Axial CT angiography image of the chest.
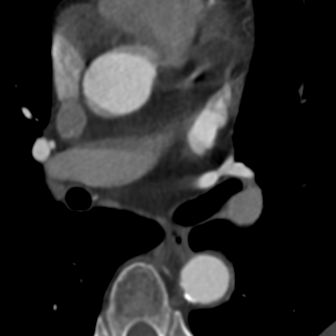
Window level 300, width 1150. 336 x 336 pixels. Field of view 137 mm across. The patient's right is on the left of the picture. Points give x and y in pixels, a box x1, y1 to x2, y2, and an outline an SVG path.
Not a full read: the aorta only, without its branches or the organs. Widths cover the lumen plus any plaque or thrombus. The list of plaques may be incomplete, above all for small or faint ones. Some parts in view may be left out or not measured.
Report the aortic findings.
Ascending aorta: x1=83 y1=46 x2=156 y2=114
- finding: not aneurysmal, dissected or narrowed
- size: short axis about 26 mm (oblique cut)
- patent lumen: about 540 HU
Descending aorta: x1=178 y1=255 x2=228 y2=303
- finding: no aneurysm, dissection or stenosis
- size: diameter about 21 mm
- patent lumen: about 530 HU
- calcified plaque: (x=187, y=296), on the right posterior side